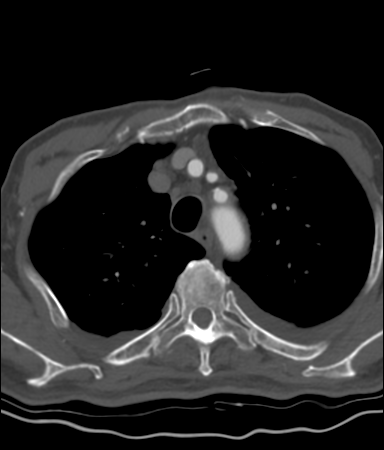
Transverse CT angiogram image through the upper chest.
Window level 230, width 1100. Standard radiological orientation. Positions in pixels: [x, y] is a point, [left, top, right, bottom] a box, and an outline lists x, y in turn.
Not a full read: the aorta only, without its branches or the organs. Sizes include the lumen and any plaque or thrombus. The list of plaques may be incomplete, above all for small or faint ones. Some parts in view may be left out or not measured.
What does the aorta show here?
Aortic arch [210, 198, 245, 254]: no aneurysm, dissection or stenosis, cut off-center by this plane.